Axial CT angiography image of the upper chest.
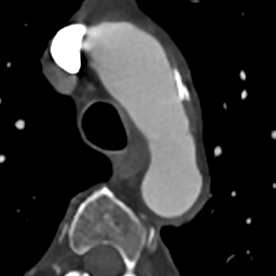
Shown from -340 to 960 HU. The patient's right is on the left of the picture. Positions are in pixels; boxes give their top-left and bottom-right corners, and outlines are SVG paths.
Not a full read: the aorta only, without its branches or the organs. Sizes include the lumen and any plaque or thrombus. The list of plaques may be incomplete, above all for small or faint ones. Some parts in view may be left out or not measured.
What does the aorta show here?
Aortic arch: outline M102 22H127L150 36L185 87L181 106L201 184L190 207L180 214L154 212L142 195V182L152 165L149 137L94 71L90 51L85 48L87 37L97 36Z
- finding: single lumen, without aneurysm or stenosis
- wall calcification: (x=180, y=88)